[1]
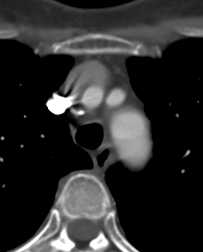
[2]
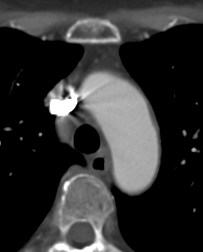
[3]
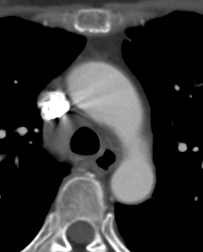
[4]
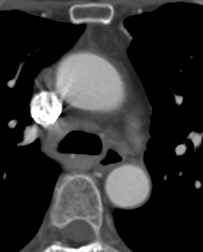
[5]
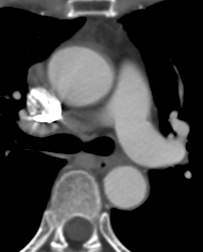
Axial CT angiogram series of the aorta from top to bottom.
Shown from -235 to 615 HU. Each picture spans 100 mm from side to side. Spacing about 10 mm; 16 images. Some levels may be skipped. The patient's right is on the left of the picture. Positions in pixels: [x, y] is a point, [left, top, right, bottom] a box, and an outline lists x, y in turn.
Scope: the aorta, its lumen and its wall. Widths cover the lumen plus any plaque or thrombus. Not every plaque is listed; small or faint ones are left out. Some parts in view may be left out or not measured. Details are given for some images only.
Image 1. Aortic arch [114, 113, 146, 162]: no aneurysm, dissection or stenosis, cut off-center by this plane.
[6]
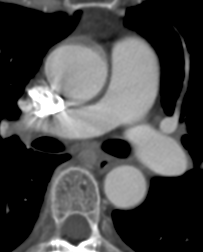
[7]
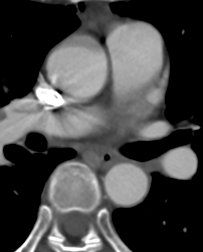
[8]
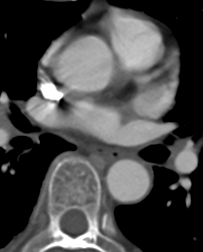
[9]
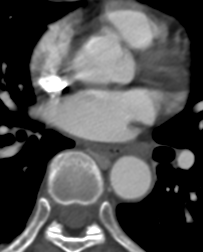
Image 8. Descending aorta [108, 161, 147, 200]: no aneurysm, dissection or stenosis, diameter about 20 mm.
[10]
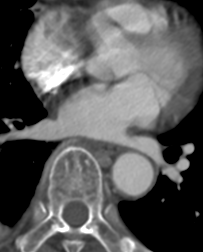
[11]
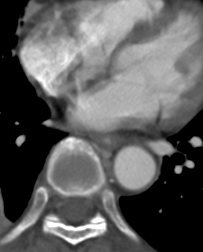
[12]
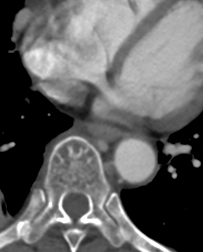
Image 12. Descending aorta [116, 140, 153, 181]: single lumen, without aneurysm or stenosis, 21 x 19 mm.
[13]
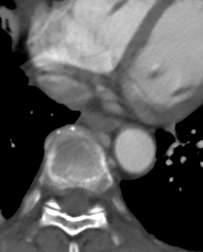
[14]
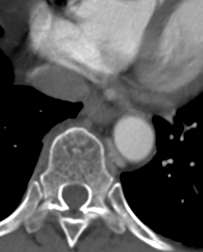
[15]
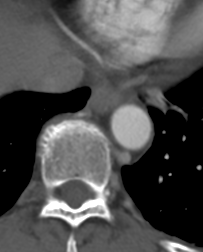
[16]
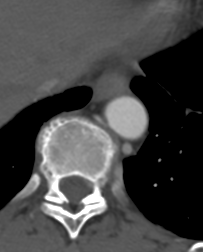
Image 14. Aorta [114, 117, 151, 158]: no aneurysm, dissection or stenosis, diameter about 20 mm.
Conclusion:
No aneurysm, dissection or stenosis on these images.